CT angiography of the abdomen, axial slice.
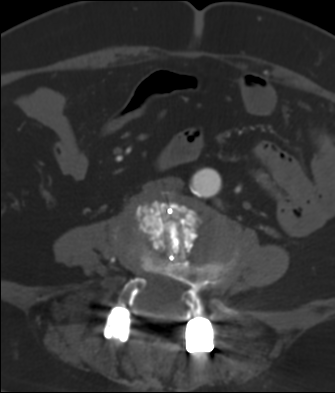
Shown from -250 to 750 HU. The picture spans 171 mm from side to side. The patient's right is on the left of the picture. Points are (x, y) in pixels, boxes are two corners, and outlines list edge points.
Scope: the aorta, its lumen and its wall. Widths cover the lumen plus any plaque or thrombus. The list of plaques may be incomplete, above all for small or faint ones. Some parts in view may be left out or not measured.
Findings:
Abdominal aorta (190, 169)-(220, 197): single lumen, without aneurysm or stenosis, diameter about 15 mm. Contrast-filled lumen: near 370 HU. Wall calcification: (196, 192), on the right posterior side.
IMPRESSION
No aneurysm, dissection or stenosis here. Atherosclerosis, with aortic wall calcification.